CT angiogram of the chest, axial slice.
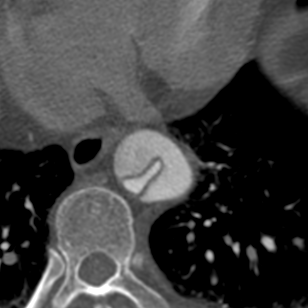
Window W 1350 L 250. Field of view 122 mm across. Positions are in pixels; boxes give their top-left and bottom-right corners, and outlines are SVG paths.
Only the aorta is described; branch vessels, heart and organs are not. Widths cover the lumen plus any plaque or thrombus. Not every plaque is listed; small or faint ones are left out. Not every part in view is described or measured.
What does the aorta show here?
Descending thoracic aorta x1=114 y1=130 x2=193 y2=202: dissection, with two lumens, measuring 33 by 27 mm. True lumen: outline M158 158L162 166L150 185H146L141 192L134 195L121 183L125 177L141 174L150 167L151 161Z, on the right posterior side. False lumen: (x=138, y=152), around most of the circumference, about 450 HU.